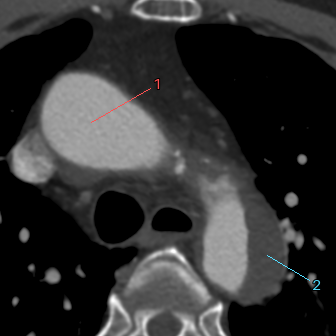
Transverse CT angiogram image through the upper chest.
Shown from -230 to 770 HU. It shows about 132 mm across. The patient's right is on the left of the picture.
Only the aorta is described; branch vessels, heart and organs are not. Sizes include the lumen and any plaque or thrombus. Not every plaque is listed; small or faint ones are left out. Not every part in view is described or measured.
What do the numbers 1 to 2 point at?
1. Patent lumen of the aortic arch.
2. Wall thickening in the aortic arch.
Non-enhancing wall thickening in part of the aortic arch.